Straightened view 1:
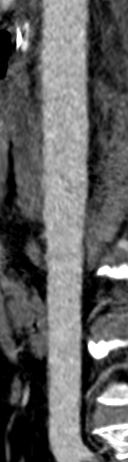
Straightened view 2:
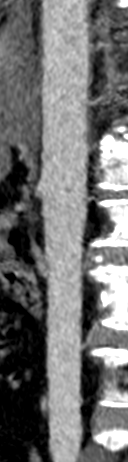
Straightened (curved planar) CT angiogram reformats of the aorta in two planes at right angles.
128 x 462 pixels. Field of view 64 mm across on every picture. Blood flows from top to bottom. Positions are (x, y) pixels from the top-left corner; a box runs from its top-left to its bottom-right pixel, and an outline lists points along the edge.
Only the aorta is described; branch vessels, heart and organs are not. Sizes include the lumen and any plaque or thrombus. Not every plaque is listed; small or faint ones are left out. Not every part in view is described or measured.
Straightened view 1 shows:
[{"segment": "aorta from the descending thoracic part to the abdominal part", "location": "outline (42, 0) (86, 0) (87, 14) (86, 195) (80, 265) (78, 405) (79, 438) (87, 449) (76, 455) (73, 461) (57, 461) (49, 435) (50, 369) (48, 331) (45, 329) (48, 327) (48, 241) (44, 236) (44, 193) (39, 177) (43, 173) (44, 137) (39, 69) (44, 19)", "finding": "not aneurysmal, dissected or narrowed", "size": "greatest width here about 22 mm"}]
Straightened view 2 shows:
[{"segment": "aorta from the descending thoracic part to the abdominal part", "location": "outline (43, 0) (90, 0) (86, 4) (91, 48) (85, 106) (89, 150) (85, 165) (86, 198) (80, 260) (83, 273) (80, 275) (79, 318) (82, 344) (79, 350) (80, 439) (75, 461) (54, 461) (49, 445) (49, 283) (44, 263) (43, 199) (36, 192) (44, 149) (41, 94)", "finding": "single lumen, without aneurysm or stenosis", "size": "up to about 23 mm wide on this picture"}]
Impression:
No aneurysm, dissection or stenosis here.